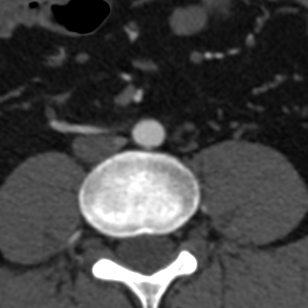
Axial CT angiogram image of the abdomen.
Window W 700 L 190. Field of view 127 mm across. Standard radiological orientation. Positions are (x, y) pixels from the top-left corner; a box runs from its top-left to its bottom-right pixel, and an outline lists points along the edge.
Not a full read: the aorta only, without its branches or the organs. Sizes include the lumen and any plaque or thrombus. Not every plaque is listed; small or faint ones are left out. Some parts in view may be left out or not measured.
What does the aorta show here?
Abdominal aorta: (134, 120)-(163, 145)
- finding: unremarkable
- size: measuring 12 by 11 mm